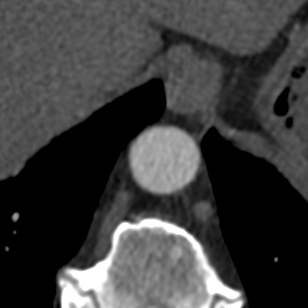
CT angiography of the chest, axial slice.
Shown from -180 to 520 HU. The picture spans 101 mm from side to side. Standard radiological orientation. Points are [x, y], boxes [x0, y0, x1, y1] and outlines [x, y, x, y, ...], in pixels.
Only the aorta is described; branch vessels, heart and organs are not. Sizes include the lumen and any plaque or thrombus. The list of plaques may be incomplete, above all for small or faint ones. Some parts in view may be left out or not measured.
Aorta:
Descending thoracic aorta outline [154, 128, 182, 132, 197, 153, 191, 178, 170, 191, 152, 191, 135, 176, 131, 164, 133, 147]: unremarkable, diameter about 21 mm. Contrast-filled lumen: near 260 HU.
IMPRESSION
Normal aorta here.